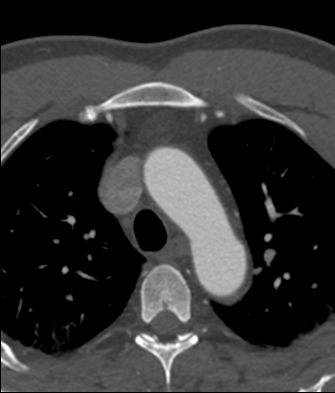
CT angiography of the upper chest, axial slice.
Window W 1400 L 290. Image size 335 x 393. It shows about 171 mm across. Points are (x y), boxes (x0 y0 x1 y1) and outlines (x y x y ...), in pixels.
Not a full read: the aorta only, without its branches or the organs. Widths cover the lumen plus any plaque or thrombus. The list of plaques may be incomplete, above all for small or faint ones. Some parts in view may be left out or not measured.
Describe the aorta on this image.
Aortic arch outline (160 147 177 148 185 152 198 165 215 191 233 234 244 246 244 279 230 295 215 295 207 291 199 282 195 273 190 240 156 203 145 186 144 161 154 149): unremarkable, seen along its length, about 28 mm in width.